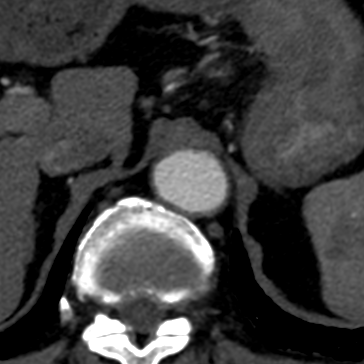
CT angiography of the aorta, axial slice.
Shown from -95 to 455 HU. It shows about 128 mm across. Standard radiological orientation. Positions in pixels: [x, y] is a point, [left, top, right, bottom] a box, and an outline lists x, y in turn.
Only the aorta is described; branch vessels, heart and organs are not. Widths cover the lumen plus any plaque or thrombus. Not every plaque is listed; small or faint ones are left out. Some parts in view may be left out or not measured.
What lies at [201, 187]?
Lumen of the aorta.
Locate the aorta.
[155, 152, 225, 210].
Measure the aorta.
Short axis about 20 mm (oblique cut).
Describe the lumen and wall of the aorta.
Lumen: about 260 HU.
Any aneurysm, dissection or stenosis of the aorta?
No aneurysm, dissection or stenosis.